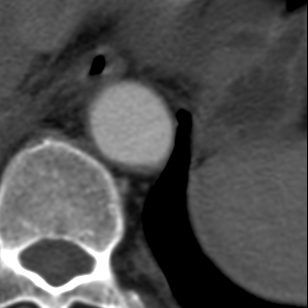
CT angiography of the aorta, axial slice.
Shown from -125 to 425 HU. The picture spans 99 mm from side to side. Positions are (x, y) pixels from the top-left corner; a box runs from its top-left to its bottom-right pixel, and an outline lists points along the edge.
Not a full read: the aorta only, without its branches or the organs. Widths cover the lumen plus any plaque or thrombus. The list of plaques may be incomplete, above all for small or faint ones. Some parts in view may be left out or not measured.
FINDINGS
Aorta (90, 84)-(170, 163): not aneurysmal, dissected or narrowed, 28 x 25 mm.
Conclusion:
No aneurysm, dissection or stenosis here.